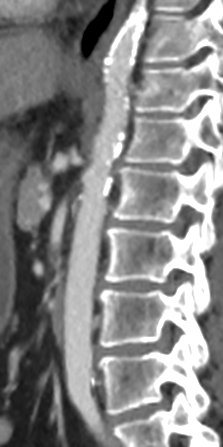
CT angiography of the abdomen, sagittal view.
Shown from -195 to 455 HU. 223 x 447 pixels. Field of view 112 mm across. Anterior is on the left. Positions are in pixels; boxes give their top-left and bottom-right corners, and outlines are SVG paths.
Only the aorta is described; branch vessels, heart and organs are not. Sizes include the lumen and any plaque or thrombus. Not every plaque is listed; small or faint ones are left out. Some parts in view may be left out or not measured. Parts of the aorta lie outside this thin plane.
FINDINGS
Aorta from the descending thoracic part to the abdominal part outline M137 0H144V24L126 78L129 107L121 149L108 173L113 184L98 231L91 288L89 339L95 384L90 395L95 407H78L68 389L64 346V302L81 206L78 200L104 121L103 60Z: not aneurysmal, dissected or narrowed, cut off-center by this plane. Wall calcification: (x=92, y=381); (x=107, y=186); (x=118, y=149); (x=126, y=99); (x=136, y=36).
Summary:
No aneurysm, dissection or stenosis here. Atherosclerosis, with calcified plaque.